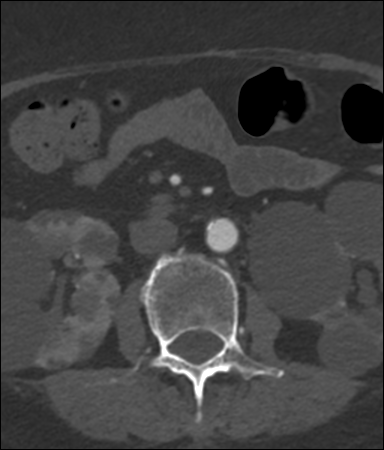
Axial CT angiography image of the abdomen.
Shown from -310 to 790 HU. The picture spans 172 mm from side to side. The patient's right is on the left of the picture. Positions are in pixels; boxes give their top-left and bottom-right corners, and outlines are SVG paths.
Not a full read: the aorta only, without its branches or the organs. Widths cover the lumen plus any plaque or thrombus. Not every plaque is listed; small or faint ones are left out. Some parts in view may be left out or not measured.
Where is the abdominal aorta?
x1=207 y1=219 x2=236 y2=251.
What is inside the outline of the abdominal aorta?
Lumen: about 410 HU. Calcified plaque: (x=209, y=227), on the right anterior side.
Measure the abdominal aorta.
About 14 mm across.
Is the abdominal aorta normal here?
Single lumen, without aneurysm or stenosis.